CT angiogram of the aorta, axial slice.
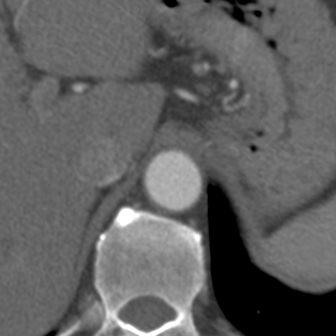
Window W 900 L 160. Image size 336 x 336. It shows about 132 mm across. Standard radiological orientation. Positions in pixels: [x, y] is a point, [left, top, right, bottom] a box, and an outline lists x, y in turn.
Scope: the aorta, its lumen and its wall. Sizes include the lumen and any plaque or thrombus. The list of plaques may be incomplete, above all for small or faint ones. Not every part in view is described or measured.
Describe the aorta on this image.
Aorta outline [168, 151, 186, 154, 200, 175, 200, 190, 196, 198, 180, 210, 157, 203, 146, 186, 149, 164, 158, 154]: not aneurysmal, dissected or narrowed, about 22 mm across.